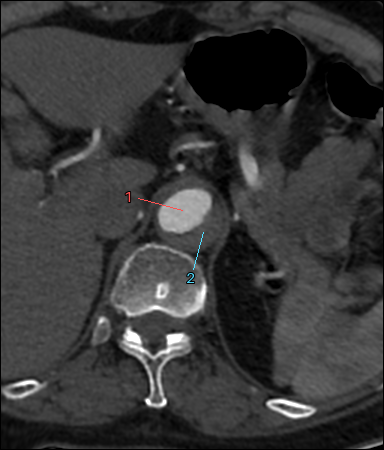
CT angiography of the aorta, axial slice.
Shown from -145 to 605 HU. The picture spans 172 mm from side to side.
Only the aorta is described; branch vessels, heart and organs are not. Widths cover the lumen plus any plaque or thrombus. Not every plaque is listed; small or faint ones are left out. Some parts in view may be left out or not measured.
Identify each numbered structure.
1. True lumen of the aorta.
2. False lumen of the aorta.
Dissection of the aorta.